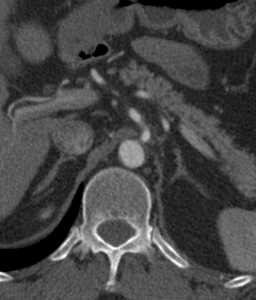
Transverse CT angiogram image through the aorta.
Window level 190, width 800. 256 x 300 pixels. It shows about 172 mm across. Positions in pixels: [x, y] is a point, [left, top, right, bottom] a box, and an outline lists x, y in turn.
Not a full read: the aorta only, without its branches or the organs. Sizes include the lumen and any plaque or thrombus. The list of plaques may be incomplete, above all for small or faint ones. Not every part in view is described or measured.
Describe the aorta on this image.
Aorta: outline [125, 140, 136, 141, 142, 148, 143, 161, 135, 167, 127, 166, 120, 158, 119, 148]
- finding: single lumen, without aneurysm or stenosis
- size: measuring 20 by 16 mm